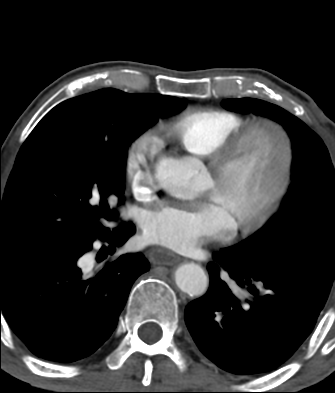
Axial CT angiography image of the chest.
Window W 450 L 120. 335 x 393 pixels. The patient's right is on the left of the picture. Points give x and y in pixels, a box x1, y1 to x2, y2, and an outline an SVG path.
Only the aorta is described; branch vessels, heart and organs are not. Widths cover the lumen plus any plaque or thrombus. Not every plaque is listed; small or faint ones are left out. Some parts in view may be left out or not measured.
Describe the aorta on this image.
Descending aorta x1=172 y1=261 x2=208 y2=298: not aneurysmal, dissected or narrowed. Lumen: (x=191, y=279). Non-calcified wall material: outline M174 272L176 285L189 296L181 295L174 288L172 279Z, on the right posterior side, about 80 HU.